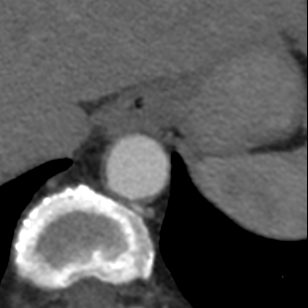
CT angiogram of the aorta, axial slice.
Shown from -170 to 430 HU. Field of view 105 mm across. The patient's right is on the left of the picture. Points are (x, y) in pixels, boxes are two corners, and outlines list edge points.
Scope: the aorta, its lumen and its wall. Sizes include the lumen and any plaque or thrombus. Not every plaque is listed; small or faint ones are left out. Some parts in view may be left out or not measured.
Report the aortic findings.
Aorta outline (129, 132) (141, 132) (155, 138) (165, 148) (171, 162) (171, 174) (165, 188) (155, 198) (141, 204) (129, 204) (115, 198) (105, 188) (99, 174) (99, 162) (105, 148) (115, 138): not aneurysmal, dissected or narrowed, measuring 24 by 24 mm. Lumen: outline (127, 138) (151, 142) (165, 160) (167, 176) (161, 188) (147, 198) (119, 196) (107, 184) (105, 160) (111, 148), about 230 HU.